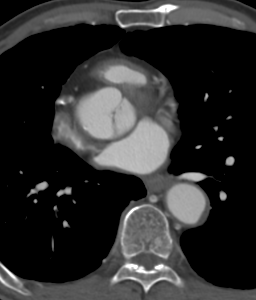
Transverse CT angiogram image through the chest.
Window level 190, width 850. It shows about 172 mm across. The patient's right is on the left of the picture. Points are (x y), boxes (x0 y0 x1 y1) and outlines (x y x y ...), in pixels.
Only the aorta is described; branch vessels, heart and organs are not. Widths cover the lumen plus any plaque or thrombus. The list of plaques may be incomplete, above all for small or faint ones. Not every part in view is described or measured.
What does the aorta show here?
Proximal ascending aorta: (77 87 135 138)
- finding: borderline calibre; not dissected or narrowed
- size: diameter about 36 mm
- patent lumen: near 350 HU
Descending thoracic aorta: (164 183 208 227)
- finding: single lumen, without aneurysm or stenosis
- size: about 29 mm across
- patent lumen: outline (177 184 194 186 204 197 205 204 203 210 194 223 181 221 168 207 167 193)
- non-calcified plaque or thrombus: outline (207 201 207 216 200 224 193 227 187 227 179 223 194 224 204 210), on the left posterior side, about 30 HU